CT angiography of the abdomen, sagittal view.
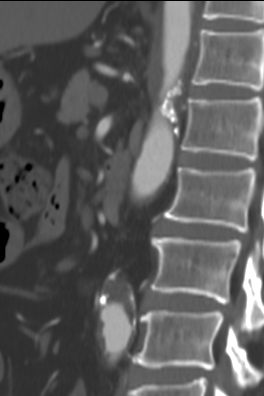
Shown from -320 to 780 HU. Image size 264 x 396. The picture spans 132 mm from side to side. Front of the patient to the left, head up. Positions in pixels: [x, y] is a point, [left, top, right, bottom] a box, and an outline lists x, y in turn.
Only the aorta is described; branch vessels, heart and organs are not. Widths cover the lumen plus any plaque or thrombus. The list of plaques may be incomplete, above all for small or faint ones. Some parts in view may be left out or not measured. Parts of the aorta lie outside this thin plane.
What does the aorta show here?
Aorta from the descending thoracic part to the abdominal part: outline [162, 1, 197, 1, 196, 34, 192, 42, 194, 57, 181, 90, 180, 113, 173, 120, 176, 126, 170, 131, 176, 133, 177, 146, 165, 184, 150, 201, 134, 206, 127, 190, 132, 184, 135, 155, 142, 149, 162, 89]
- finding: not aneurysmal, dissected or narrowed
- size: only partly in this plane
- lumen: outline [154, 115, 172, 128, 169, 133, 173, 140, 172, 161, 160, 186, 146, 197, 137, 197, 132, 188, 131, 175]; outline [166, 1, 191, 1, 192, 6, 189, 44, 179, 78, 174, 81, 170, 89, 162, 92, 165, 73, 162, 59, 163, 6]
- non-calcified plaque or thrombus: [138, 202]; [188, 65]; [194, 13]
- wall calcification: [172, 119]
Abdominal aorta: [98, 288, 134, 364]
- finding: single lumen, without aneurysm or stenosis
- size: greatest width here about 18 mm
- lumen: outline [109, 302, 121, 303, 132, 329, 125, 348, 115, 359, 111, 359, 104, 351, 106, 343, 102, 336, 103, 323, 100, 318, 101, 309], about 410 HU
- non-calcified plaque or thrombus: [102, 344]; [107, 359]; outline [105, 288, 125, 290, 126, 299, 132, 311, 130, 316, 120, 301, 107, 300, 104, 296]
- wall calcification: [103, 299]